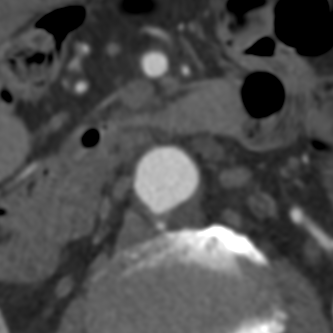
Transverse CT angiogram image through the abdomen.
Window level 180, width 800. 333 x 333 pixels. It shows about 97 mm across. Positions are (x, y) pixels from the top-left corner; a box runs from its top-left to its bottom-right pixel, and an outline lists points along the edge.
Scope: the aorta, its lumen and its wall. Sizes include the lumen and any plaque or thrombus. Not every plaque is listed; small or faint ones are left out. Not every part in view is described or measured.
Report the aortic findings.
[{"segment": "abdominal aorta", "location": "(135, 146)-(197, 212)", "finding": "no aneurysm, dissection or stenosis", "size": "about 18 mm across"}]